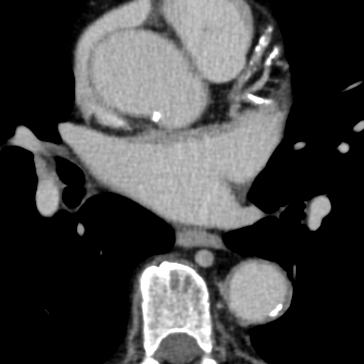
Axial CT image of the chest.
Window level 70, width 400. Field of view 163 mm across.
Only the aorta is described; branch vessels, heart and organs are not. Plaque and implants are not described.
In view: ascending aorta and descending thoracic aorta.
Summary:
This is a venous-phase CT. Attenuation in the aorta is near 140 HU. No significant aortic disease.